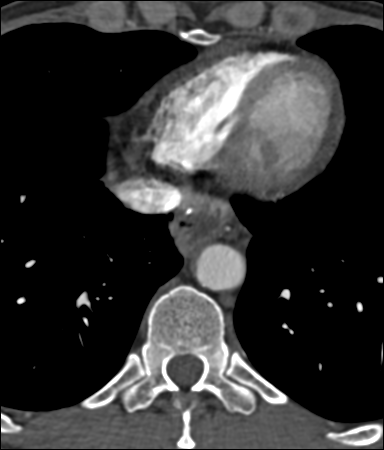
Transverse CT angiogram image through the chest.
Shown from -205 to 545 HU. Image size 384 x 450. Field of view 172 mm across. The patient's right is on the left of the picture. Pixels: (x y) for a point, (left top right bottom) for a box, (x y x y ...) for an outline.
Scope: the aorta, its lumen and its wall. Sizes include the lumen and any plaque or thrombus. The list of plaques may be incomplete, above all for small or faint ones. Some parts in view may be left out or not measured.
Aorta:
Descending aorta (198 246 242 288): not aneurysmal, dissected or narrowed, about 20 mm across.
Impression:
No aneurysm, dissection or stenosis here.